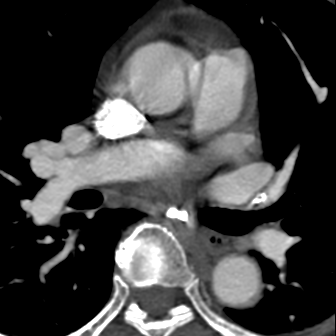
Axial CT angiogram image of the chest.
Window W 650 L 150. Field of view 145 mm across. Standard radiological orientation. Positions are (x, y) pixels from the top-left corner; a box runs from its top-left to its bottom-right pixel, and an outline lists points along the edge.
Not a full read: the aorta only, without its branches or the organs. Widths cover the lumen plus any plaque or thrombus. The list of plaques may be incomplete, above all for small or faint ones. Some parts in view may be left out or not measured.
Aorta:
Ascending aorta (126, 43)-(186, 113): no aneurysm, dissection or stenosis, about 26 mm wide, cut at a slant.
Descending thoracic aorta (213, 258)-(259, 303): no aneurysm, dissection or stenosis, diameter about 20 mm.
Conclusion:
No aneurysm, dissection or stenosis here.